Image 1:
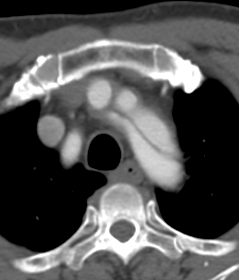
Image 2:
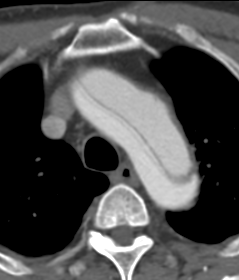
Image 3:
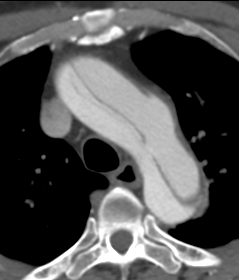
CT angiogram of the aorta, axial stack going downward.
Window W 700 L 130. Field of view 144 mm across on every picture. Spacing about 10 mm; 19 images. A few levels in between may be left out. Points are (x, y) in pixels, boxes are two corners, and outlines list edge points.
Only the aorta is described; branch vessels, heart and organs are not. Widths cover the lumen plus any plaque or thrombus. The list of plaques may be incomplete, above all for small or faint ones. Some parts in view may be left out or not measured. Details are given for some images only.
Image 3. Aortic arch outline (77, 57) (97, 58) (107, 63) (134, 85) (144, 85) (152, 88) (173, 107) (197, 170) (206, 186) (205, 202) (191, 216) (174, 224) (159, 222) (151, 214) (144, 202) (143, 176) (134, 157) (123, 147) (102, 136) (64, 108) (59, 101) (56, 87) (57, 71) (66, 62): dissected, with a true and a false lumen, seen along its length, about 39 mm in width. True lumen: (159, 128). False lumen: (100, 116), about 330 HU. Non-calcified wall material: (178, 128); (201, 194).
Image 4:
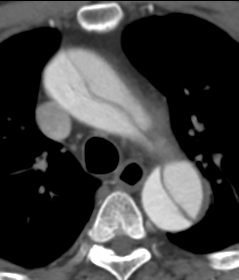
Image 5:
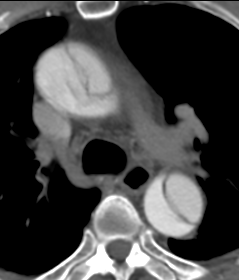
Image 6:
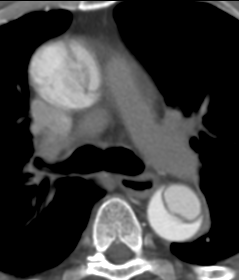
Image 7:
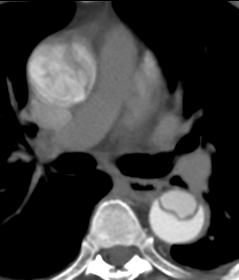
Image 5. Ascending aorta (36, 43)-(141, 123): dissected, with a true and a false lumen, short axis about 42 mm (oblique cut). True lumen: (93, 73), on the anterior side. False lumen: (60, 80), along the right wall, near 300 HU. Non-calcified wall material: (128, 93), on the left side. Descending thoracic aorta (144, 174)-(202, 237): dissection, measuring 40 by 35 mm. True lumen: (183, 195), on the left anterior side. False lumen: (162, 215), on the right posterior side, about 360 HU.
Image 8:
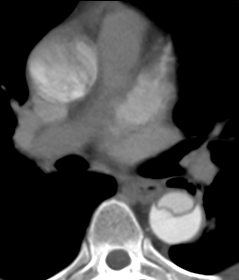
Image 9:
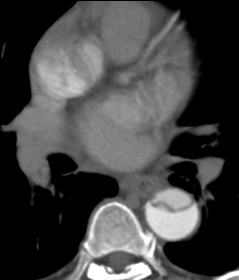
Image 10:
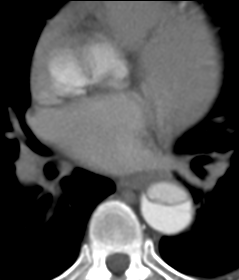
Image 10. Ascending aorta (41, 30)-(132, 97): dissected, with a true and a false lumen, short axis about 41 mm (oblique cut). True lumen: (103, 60), on the left side. False lumen: (66, 74), on the right posterior side, about 280 HU. Non-calcified wall material: (76, 40), around most of the circumference. Descending thoracic aorta (141, 176)-(191, 233): dissection, about 30 mm wide, cut at a slant. True lumen: (165, 193), on the anterior side. False lumen: (169, 218), on the posterior side, about 380 HU. Non-calcified wall material: (157, 179), along the anterior wall.
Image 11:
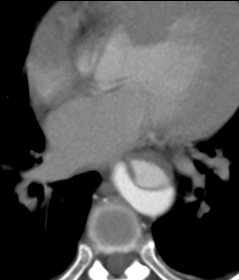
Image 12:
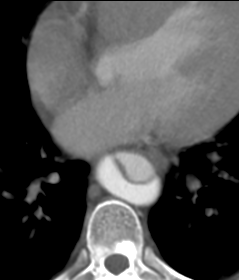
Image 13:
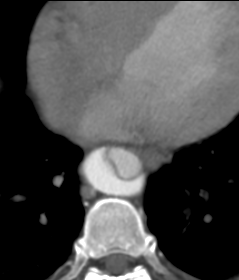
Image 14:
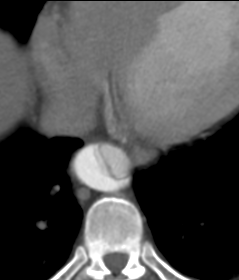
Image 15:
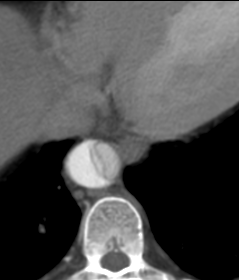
Image 14. Descending thoracic aorta (73, 144)-(128, 192): dissected, with a true and a false lumen, about 29 mm wide, cut at a slant. True lumen: (116, 159), on the left anterior side. False lumen: (90, 170), along the right posterior wall, near 390 HU.
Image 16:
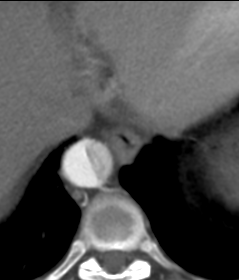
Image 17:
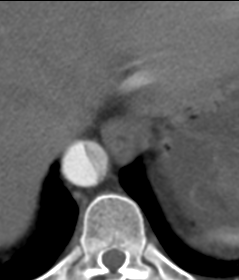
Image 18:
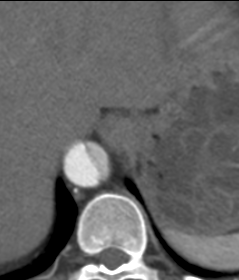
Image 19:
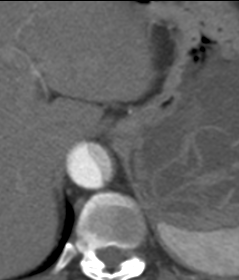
Image 17. Descending thoracic aorta (63, 140)-(106, 186): dissected, with a true and a false lumen, measuring 29 by 26 mm. True lumen: (96, 154), on the left anterior side. False lumen: (78, 168), along the right posterior wall, about 380 HU.
IMPRESSION
Dissection of the ascending aorta, aortic arch and descending thoracic aorta, seen from images 2 to 19, widest on image 8 (short axis about 43 mm). The ascending aorta is involved: Stanford type A.